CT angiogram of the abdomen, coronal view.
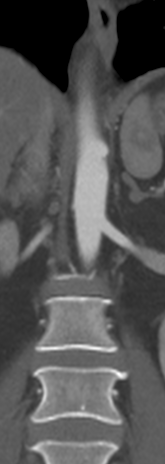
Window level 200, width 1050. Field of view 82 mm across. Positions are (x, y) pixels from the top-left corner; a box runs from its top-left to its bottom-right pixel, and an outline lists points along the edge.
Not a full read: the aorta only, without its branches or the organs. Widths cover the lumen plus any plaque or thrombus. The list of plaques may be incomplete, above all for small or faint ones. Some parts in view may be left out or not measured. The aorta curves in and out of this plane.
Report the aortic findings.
Abdominal aorta (73, 98)-(111, 259): unremarkable, cut off-center by this plane.